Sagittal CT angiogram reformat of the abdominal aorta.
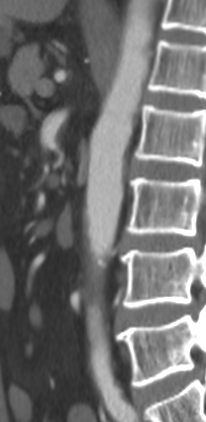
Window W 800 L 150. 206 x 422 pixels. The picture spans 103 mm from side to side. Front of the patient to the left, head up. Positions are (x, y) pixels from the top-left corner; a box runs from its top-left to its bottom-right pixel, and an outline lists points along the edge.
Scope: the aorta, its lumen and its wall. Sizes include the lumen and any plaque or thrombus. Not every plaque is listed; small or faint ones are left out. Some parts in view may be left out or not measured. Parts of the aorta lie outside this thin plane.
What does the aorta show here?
Aorta from the descending thoracic part to the abdominal part outline (132, 0) (158, 1) (146, 45) (146, 74) (126, 143) (112, 259) (103, 268) (100, 288) (106, 318) (100, 328) (109, 371) (122, 392) (101, 392) (91, 372) (88, 330) (93, 328) (84, 319) (88, 281) (80, 226) (87, 208) (92, 133) (117, 74): single lumen, without aneurysm or stenosis, cut off-center by this plane. Lumen: outline (133, 0) (149, 0) (147, 69) (122, 153) (122, 192) (113, 242) (99, 265) (91, 249) (86, 212) (90, 143) (117, 74). Non-calcified plaque or thrombus: outline (82, 213) (85, 213) (87, 218) (90, 249) (94, 253) (96, 263) (103, 269) (103, 285) (100, 289) (101, 311) (105, 319) (100, 327) (96, 313) (93, 313) (90, 321) (84, 318) (84, 290) (88, 286) (88, 281) (85, 278) (83, 238) (80, 226); (108, 256); outline (150, 0) (158, 0) (157, 10) (153, 13) (155, 15) (153, 21) (148, 16).